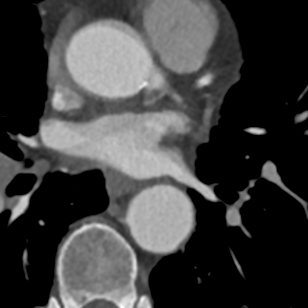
Transverse CT angiogram image through the chest.
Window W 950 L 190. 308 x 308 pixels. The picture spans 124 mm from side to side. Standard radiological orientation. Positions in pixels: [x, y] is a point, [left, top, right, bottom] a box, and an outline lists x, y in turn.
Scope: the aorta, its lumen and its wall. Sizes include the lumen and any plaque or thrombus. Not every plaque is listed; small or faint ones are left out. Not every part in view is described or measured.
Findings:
Proximal ascending aorta [66, 23, 150, 96]: not aneurysmal, dissected or narrowed, about 32 mm across. Calcified plaque: [144, 84], along the left posterior wall.
Descending thoracic aorta [128, 185, 192, 251]: not aneurysmal, dissected or narrowed, about 26 mm across.
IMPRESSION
No aneurysm, dissection or stenosis here. Atherosclerosis, with aortic wall calcification.